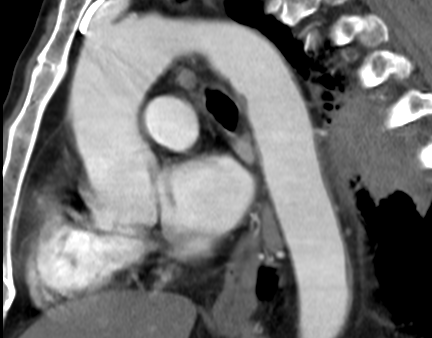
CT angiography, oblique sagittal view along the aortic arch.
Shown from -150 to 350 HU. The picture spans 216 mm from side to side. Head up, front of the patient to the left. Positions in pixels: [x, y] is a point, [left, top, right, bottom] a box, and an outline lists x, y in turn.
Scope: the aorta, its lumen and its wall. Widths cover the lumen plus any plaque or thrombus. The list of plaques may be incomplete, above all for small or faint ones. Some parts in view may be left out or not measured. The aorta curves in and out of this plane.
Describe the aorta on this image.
Aorta from the ascending part to the descending thoracic part outline [151, 16, 193, 26, 241, 26, 268, 43, 285, 66, 312, 131, 343, 249, 347, 297, 335, 335, 304, 337, 292, 251, 249, 111, 242, 110, 230, 84, 213, 75, 203, 50, 172, 55, 137, 106, 135, 129, 155, 162, 80, 159, 70, 108, 87, 28]: borderline calibre in the ascending part; not dissected or narrowed, up to about 37 mm wide on this picture. Non-calcified wall material: [221, 76]; outline [238, 93, 242, 93, 247, 99, 247, 110, 242, 110, 240, 107, 241, 101, 236, 97].